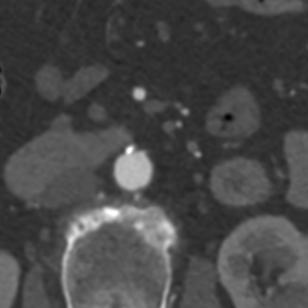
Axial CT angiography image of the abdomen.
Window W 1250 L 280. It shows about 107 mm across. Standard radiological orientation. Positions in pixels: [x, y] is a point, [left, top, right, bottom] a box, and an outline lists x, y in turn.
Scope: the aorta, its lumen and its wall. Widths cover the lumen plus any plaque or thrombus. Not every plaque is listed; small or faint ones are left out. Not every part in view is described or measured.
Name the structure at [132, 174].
Contrast-filled lumen of the abdominal aorta.
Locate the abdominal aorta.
Outline [128, 145, 135, 145, 143, 151, 152, 166, 150, 180, 138, 189, 124, 189, 114, 177, 114, 163].
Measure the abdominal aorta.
Measuring 15 by 13 mm.
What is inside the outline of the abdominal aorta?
Contrast-filled lumen: about 550 HU. Wall calcification: [129, 150], on the anterior side.
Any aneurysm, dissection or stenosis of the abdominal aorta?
Not aneurysmal, dissected or narrowed.